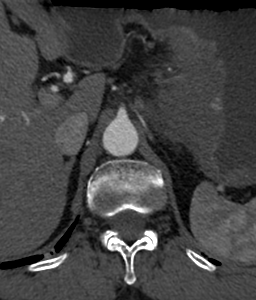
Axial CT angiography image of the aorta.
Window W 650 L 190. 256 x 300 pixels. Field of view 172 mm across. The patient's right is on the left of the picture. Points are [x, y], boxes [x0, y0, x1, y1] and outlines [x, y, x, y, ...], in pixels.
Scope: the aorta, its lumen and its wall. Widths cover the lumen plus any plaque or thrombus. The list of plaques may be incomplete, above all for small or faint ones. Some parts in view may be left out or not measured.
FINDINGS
Aorta outline [119, 120, 127, 120, 132, 125, 136, 133, 136, 143, 129, 152, 114, 154, 104, 144, 104, 133, 113, 121]: single lumen, without aneurysm or stenosis, 24 x 22 mm.
IMPRESSION
No aneurysm, dissection or stenosis here.